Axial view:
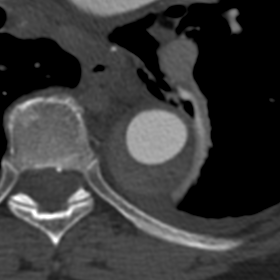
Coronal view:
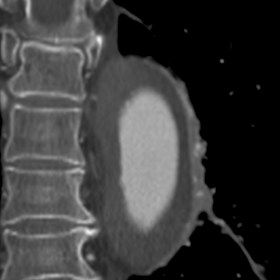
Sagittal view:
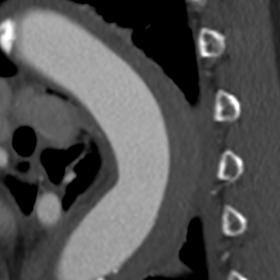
CT angiography close-ups of the aorta: axial, coronal and sagittal.
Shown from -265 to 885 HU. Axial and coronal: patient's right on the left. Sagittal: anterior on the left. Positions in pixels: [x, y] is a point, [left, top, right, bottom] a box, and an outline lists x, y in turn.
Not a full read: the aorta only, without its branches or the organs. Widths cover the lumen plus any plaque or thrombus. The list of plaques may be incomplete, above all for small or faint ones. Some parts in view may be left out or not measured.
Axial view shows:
[{"segment": "descending aorta", "location": "outline [141, 106, 159, 106, 174, 112, 187, 125, 193, 140, 193, 157, 187, 171, 173, 185, 159, 191, 142, 191, 128, 185, 114, 172, 108, 157, 108, 139, 114, 125, 127, 112]", "finding": "non-enhancing wall thickening beside the lumen", "lumen": "outline [152, 110, 176, 116, 185, 128, 185, 142, 172, 157, 147, 164, 129, 150, 127, 131, 136, 116], on the left anterior side, 45% of the cross-section, about 470 HU", "wall thickening": "[149, 176], on the right posterior side, about 70 HU"}]
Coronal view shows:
[{"segment": "descending aorta", "location": "outline [113, 61, 144, 61, 165, 70, 178, 89, 193, 145, 182, 228, 171, 248, 150, 259, 117, 259, 102, 247, 108, 185, 93, 112, 99, 107, 98, 80]", "finding": "non-enhancing thickening of the wall", "lumen": "[148, 151]", "wall thickening": "[121, 230]"}]
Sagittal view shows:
[{"segment": "aorta from the arch to the descending thoracic part", "location": "outline [10, 0, 76, 3, 181, 90, 202, 149, 190, 200, 168, 248, 123, 279, 57, 279, 38, 256, 59, 250, 53, 245, 69, 222, 109, 189, 111, 155, 80, 103, 0, 48]", "finding": "non-enhancing thickening of the wall", "lumen": "[119, 107]", "wall thickening": "[53, 258]; [182, 154]", "wall calcification": "[7, 36]"}]
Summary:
Non-enhancing wall thickening of the aortic arch and descending aorta. Calcified plaque.